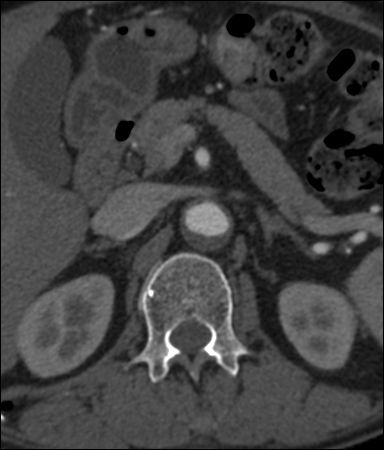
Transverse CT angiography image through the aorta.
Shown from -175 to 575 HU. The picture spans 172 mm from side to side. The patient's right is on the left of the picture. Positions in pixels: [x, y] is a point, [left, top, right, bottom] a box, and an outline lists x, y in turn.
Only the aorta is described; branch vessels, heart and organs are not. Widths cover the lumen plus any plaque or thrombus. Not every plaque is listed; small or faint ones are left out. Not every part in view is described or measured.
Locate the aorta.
Outline [201, 198, 217, 200, 230, 213, 230, 234, 216, 248, 195, 248, 182, 235, 182, 213, 190, 203].
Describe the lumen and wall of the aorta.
Contrast-filled lumen: [207, 219], about 280 HU. Non-calcified wall material: [202, 242], on the posterior side.
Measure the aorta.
Diameter about 23 mm.
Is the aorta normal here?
Single lumen, without aneurysm or stenosis.